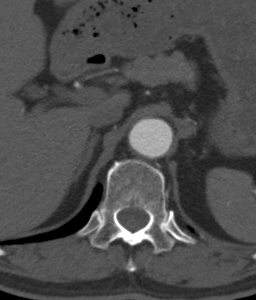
Axial CT angiogram image of the aorta.
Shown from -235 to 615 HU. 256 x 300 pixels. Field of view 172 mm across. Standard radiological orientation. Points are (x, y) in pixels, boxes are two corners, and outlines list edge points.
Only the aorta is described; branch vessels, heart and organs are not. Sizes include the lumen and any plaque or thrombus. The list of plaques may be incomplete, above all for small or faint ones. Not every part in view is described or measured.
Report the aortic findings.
Aorta: (129, 117)-(171, 157)
- finding: not aneurysmal, dissected or narrowed
- size: about 28 mm across
- contrast-filled lumen: near 340 HU